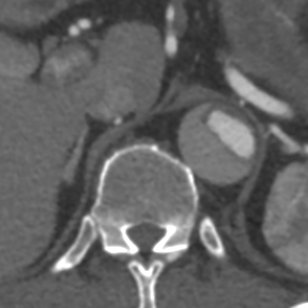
Axial CT angiography image of the aorta.
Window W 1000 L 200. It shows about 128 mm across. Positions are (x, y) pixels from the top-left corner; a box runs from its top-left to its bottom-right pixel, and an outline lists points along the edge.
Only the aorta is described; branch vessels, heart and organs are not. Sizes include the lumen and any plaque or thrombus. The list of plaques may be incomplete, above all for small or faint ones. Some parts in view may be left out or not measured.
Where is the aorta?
Outline (203, 104) (229, 104) (237, 107) (251, 123) (255, 150) (249, 161) (249, 169) (234, 181) (212, 181) (184, 158) (180, 129) (185, 117).
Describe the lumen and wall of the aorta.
True lumen: outline (214, 109) (237, 117) (252, 128) (255, 150) (247, 161) (248, 166) (240, 172) (232, 169) (231, 163) (228, 166) (221, 163) (221, 157) (226, 156) (219, 148) (224, 145) (213, 142) (213, 136) (203, 129) (203, 123), on the left side. False lumen: outline (197, 107) (202, 111) (199, 117) (202, 129) (220, 150) (218, 158) (227, 170) (226, 174) (237, 173) (240, 176) (234, 181) (213, 181) (207, 175) (211, 170) (203, 161) (208, 158) (211, 149) (206, 143) (192, 140) (183, 145) (182, 124) (185, 117), on the right side; (198, 167), on the right posterior side. Non-calcified wall material: (203, 118), on the right anterior side; (232, 110), along the anterior wall.
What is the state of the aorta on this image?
Dissection.
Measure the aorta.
Diameter about 32 mm.